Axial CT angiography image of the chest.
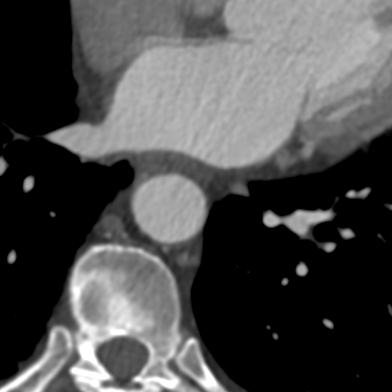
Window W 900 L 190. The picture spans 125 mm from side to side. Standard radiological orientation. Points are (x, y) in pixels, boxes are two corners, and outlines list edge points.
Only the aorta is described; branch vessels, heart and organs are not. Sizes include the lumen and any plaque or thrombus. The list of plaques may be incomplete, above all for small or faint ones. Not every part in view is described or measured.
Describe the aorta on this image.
Descending thoracic aorta outline (167, 175) (179, 175) (191, 181) (204, 198) (202, 222) (187, 239) (159, 241) (136, 220) (134, 196) (138, 187): no aneurysm, dissection or stenosis, about 22 mm across.